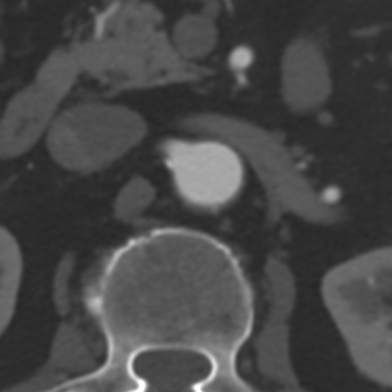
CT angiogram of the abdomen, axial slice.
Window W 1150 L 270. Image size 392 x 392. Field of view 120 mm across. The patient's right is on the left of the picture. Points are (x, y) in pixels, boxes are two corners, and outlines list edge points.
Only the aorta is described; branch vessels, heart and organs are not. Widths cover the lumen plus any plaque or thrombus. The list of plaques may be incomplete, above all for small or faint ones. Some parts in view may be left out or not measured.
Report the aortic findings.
[{"segment": "abdominal aorta", "location": "(168, 141)-(242, 207)", "finding": "not aneurysmal, dissected or narrowed", "size": "about 22 mm across"}]